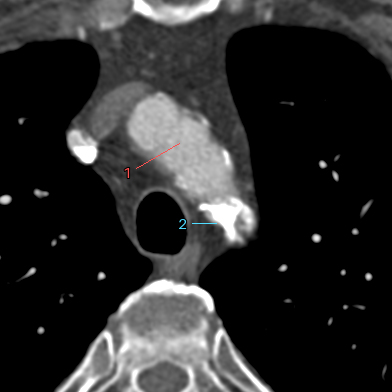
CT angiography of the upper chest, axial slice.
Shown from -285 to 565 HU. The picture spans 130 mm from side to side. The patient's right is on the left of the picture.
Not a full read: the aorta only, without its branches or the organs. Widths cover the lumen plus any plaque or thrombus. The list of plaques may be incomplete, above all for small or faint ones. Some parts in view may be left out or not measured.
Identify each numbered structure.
1. Contrast-filled lumen of the aortic arch.
2. Calcified plaque in the aortic arch.
No aneurysm, dissection or stenosis here. Atherosclerosis, with calcified plaque.